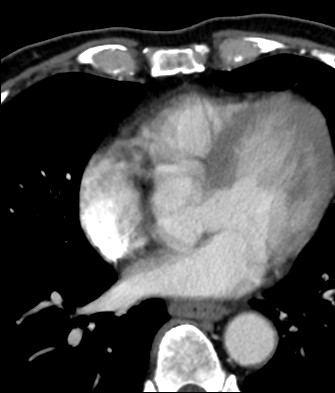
CT angiography of the chest, axial slice.
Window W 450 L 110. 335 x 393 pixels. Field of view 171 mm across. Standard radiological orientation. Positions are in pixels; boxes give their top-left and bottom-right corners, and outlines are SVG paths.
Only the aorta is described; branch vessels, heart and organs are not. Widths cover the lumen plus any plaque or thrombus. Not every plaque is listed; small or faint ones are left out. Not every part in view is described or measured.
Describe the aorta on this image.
Descending thoracic aorta x1=227 y1=313 x2=278 y2=368: no aneurysm, dissection or stenosis, diameter about 27 mm. Non-calcified wall material: outline M258 313L267 317L277 329L278 345L275 353L267 362L259 368H253L252 364L259 362L274 345L272 336L274 333L266 322L257 316Z, along the left wall.